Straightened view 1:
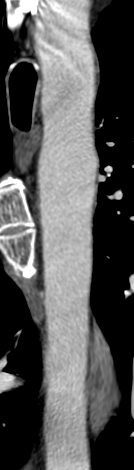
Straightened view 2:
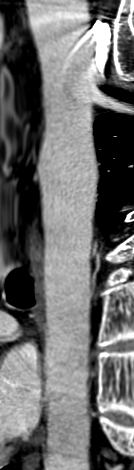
Straightened (curved planar) CT angiography reformats of the aorta in two planes at right angles.
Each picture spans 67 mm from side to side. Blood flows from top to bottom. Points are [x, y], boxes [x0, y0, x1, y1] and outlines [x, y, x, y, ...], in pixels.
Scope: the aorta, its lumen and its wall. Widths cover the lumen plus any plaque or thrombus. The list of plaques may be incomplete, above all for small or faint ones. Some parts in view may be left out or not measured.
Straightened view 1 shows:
Aorta from the ascending part to the descending thoracic part [34, 0, 97, 469]: no aneurysm, dissection or stenosis, greatest width here about 28 mm.
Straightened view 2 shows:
Aorta from the ascending part to the descending thoracic part outline [26, 0, 85, 0, 86, 34, 99, 35, 96, 47, 105, 42, 96, 60, 108, 53, 98, 69, 106, 78, 96, 87, 102, 94, 90, 107, 96, 185, 88, 260, 88, 469, 45, 469, 50, 412, 38, 166, 47, 130, 42, 62]: single lumen, without aneurysm or stenosis, greatest width here about 29 mm.
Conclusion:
No aneurysm, dissection or stenosis here.